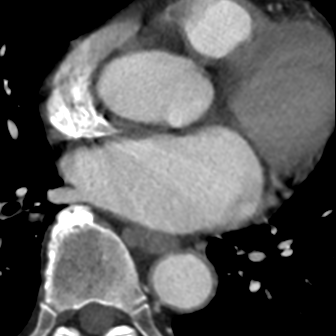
Transverse CT angiography image through the chest.
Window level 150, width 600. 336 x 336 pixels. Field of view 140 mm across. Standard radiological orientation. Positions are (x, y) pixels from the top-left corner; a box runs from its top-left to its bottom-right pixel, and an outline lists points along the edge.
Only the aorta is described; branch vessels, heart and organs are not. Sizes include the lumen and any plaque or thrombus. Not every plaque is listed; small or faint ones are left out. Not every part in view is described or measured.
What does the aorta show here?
Proximal ascending aorta (185, 62): no dissection or stenosis seen.
Descending thoracic aorta outline (169, 253) (192, 253) (213, 266) (216, 287) (208, 300) (196, 307) (178, 308) (165, 303) (154, 294) (149, 287) (149, 271): not aneurysmal, dissected or narrowed, measuring 29 by 23 mm.